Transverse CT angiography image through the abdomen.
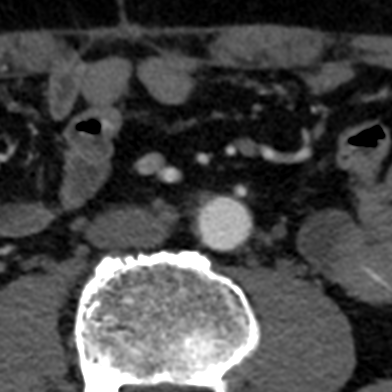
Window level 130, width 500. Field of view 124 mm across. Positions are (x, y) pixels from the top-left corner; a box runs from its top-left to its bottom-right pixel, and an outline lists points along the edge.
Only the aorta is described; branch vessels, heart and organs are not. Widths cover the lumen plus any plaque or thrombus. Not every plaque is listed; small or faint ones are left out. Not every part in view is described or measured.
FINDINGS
Abdominal aorta (198, 198)-(250, 248): not aneurysmal, dissected or narrowed, measuring 17 by 16 mm.
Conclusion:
No aneurysm, dissection or stenosis here.